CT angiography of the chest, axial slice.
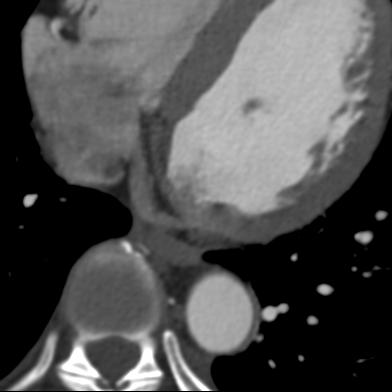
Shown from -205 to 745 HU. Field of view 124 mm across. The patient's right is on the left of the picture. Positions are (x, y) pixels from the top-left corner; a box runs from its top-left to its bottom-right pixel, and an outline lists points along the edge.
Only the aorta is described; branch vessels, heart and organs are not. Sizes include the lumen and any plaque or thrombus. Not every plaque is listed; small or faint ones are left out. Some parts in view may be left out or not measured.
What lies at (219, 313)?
Lumen of the descending aorta.
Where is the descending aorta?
Outline (208, 274) (227, 274) (234, 278) (251, 300) (251, 327) (245, 339) (229, 351) (204, 349) (186, 323) (186, 304) (191, 291).
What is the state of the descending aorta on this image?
Single lumen, without aneurysm or stenosis.
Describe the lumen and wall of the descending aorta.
Lumen: about 420 HU.
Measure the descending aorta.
Short axis about 21 mm (oblique cut).